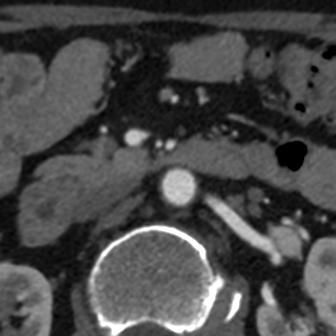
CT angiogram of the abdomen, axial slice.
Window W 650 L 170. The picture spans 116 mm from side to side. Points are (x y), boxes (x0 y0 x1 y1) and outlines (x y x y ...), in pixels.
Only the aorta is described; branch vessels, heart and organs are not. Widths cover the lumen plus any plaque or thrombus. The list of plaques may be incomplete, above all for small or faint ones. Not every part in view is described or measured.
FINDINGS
Abdominal aorta (164 172 192 202): single lumen, without aneurysm or stenosis, diameter about 11 mm. Patent lumen: about 330 HU.
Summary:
No aneurysm, dissection or stenosis here.